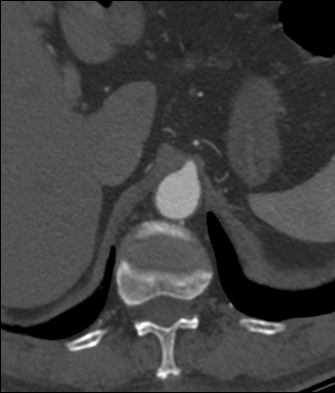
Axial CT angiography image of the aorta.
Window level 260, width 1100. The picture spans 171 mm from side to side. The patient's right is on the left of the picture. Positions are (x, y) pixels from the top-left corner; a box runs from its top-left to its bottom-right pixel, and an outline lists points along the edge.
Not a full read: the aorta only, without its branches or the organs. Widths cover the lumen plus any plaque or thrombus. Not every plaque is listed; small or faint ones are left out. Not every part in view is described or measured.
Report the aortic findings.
Aorta: outline (182, 169) (193, 170) (197, 181) (198, 195) (195, 205) (187, 214) (169, 216) (161, 211) (157, 203) (157, 195) (161, 184)
- finding: no aneurysm, dissection or stenosis
- size: short axis about 20 mm (oblique cut)